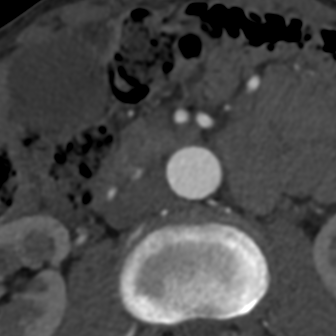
CT angiography of the abdomen, axial slice.
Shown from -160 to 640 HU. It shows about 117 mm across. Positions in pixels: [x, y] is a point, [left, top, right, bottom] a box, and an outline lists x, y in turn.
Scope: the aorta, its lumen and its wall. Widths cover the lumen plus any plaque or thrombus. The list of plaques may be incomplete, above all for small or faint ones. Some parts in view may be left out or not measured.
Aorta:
Abdominal aorta [168, 148, 220, 199]: not aneurysmal, dissected or narrowed, 19 x 18 mm.
Impression:
No aneurysm, dissection or stenosis here.